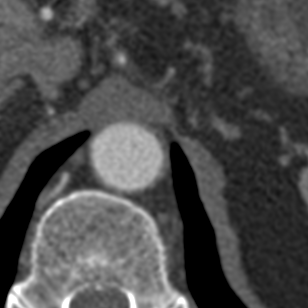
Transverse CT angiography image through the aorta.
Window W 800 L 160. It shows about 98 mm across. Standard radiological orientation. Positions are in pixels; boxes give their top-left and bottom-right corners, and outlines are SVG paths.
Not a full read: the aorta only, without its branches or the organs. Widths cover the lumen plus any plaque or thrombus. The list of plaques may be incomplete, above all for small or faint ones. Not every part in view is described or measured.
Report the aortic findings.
Aorta outline M115 122H141L165 146V167L141 191L114 189L92 165L94 137Z: not aneurysmal, dissected or narrowed, measuring 24 by 22 mm. Patent lumen: near 300 HU.